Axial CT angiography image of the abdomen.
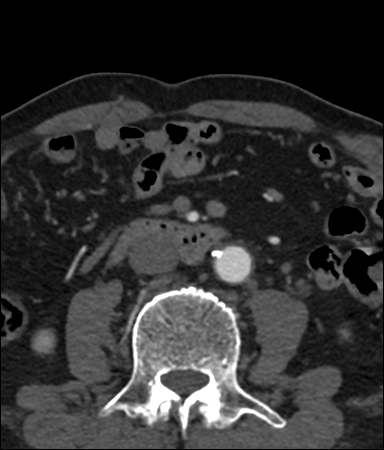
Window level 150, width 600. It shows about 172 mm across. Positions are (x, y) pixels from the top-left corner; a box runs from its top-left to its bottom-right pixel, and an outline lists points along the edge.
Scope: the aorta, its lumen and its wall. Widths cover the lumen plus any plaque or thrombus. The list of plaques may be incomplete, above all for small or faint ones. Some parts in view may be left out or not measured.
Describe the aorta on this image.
Abdominal aorta (213, 246)-(249, 282): not aneurysmal, dissected or narrowed, about 17 mm across. Patent lumen: about 290 HU. Wall calcification: (218, 254), along the right anterior wall.